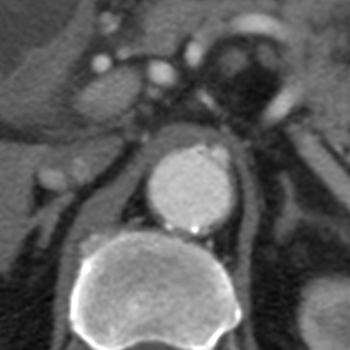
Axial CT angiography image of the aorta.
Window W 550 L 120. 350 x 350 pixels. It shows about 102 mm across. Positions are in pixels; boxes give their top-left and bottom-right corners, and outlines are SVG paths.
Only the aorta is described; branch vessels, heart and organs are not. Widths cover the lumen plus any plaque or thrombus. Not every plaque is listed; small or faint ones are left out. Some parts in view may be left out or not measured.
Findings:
Aorta x1=151 y1=147 x2=228 y2=231: no aneurysm, dissection or stenosis, diameter about 24 mm. Lumen: about 250 HU. Calcified plaque: (x=195, y=229), on the posterior side.
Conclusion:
No aneurysm, dissection or stenosis here. Atherosclerosis, with aortic wall calcification.